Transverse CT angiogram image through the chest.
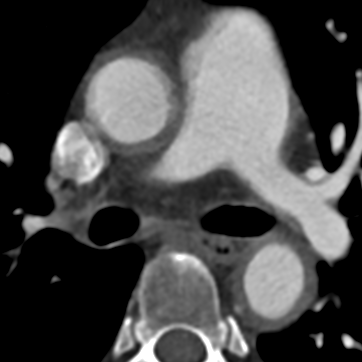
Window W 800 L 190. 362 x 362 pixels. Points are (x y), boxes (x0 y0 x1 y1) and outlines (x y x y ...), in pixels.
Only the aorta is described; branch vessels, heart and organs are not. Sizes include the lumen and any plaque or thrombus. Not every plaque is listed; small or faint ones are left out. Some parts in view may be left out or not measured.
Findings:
Ascending aorta (93 61 164 140): single lumen, without aneurysm or stenosis. Contrast-filled lumen: about 360 HU.
Descending aorta (236 247 313 329): not aneurysmal, dissected or narrowed. Contrast-filled lumen: outline (267 247 283 247 302 269 297 294 276 313 262 313 255 308 245 287 250 264). Non-calcified wall material: outline (250 248 255 249 255 253 246 267 244 287 246 303 260 321 256 328 247 321 236 303 236 266 245 250), along the right wall; outline (296 248 304 250 309 264 313 284 311 303 301 313 267 327 263 323 267 316 274 316 300 301 303 269 293 254), on the left side.
Impression:
No aneurysm, dissection or stenosis here. Atherosclerosis, with non-calcified plaque or thrombus.